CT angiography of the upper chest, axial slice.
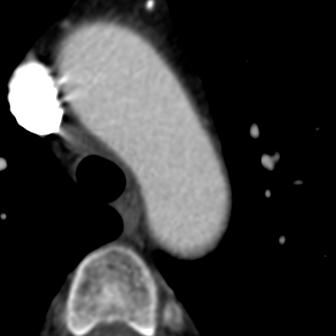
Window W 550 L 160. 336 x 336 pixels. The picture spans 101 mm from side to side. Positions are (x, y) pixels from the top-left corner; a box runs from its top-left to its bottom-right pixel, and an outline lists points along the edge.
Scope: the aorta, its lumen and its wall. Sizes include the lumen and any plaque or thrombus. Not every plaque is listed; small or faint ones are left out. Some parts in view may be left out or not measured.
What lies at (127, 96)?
Patent lumen of the aortic arch.
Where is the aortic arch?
Outline (86, 24) (114, 24) (139, 35) (178, 81) (213, 147) (224, 178) (227, 203) (218, 234) (199, 251) (173, 251) (154, 234) (134, 172) (80, 120) (58, 89) (58, 58) (65, 40).
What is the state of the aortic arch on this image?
Normal.
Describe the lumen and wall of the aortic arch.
Patent lumen: near 270 HU.
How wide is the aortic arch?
Cut lengthwise, about 30 mm wide.